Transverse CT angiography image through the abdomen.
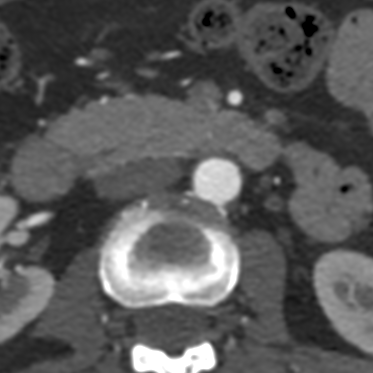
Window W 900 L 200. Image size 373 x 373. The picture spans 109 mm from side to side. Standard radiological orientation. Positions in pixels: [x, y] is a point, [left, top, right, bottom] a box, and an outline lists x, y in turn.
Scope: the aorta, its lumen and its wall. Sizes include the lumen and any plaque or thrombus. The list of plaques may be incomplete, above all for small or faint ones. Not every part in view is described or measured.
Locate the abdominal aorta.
[194, 159, 241, 204].
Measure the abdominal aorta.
14 x 13 mm.
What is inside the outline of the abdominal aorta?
Patent lumen: about 480 HU.
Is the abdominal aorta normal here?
Single lumen, without aneurysm or stenosis.